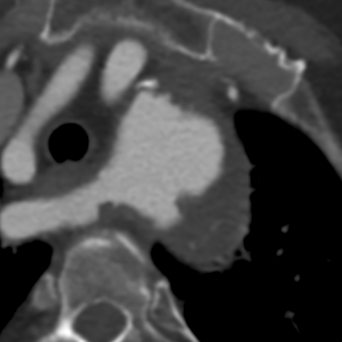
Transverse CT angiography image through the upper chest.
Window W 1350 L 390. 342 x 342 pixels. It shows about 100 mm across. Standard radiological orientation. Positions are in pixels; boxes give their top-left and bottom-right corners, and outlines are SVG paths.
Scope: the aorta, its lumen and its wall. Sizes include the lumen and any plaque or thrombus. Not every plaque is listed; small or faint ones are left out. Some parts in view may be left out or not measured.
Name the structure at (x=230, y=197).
Non-calcified plaque or thrombus in the aortic arch.
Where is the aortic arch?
x1=99 y1=73 x2=252 y2=260.
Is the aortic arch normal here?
Aneurysmal dilatation.
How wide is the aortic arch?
Short axis about 40 mm (oblique cut).
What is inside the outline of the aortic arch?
Contrast-filled lumen: (x=165, y=154), on the right anterior side. Non-calcified plaque or thrombus: outline M120 206H128L151 220V228L129 221Z, on the right posterior side; outline M164 73L190 75L209 92L229 137L252 172L250 214L236 241L211 260L178 256L161 236V229L173 227L182 218L180 199L201 197L223 173L226 154L219 126L211 118L174 104L169 92H159L158 77Z, on the left posterior side.